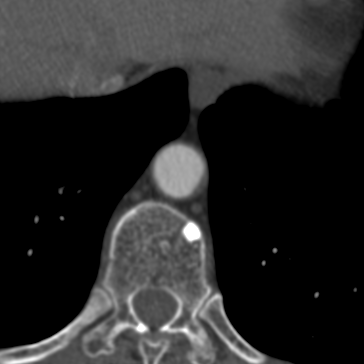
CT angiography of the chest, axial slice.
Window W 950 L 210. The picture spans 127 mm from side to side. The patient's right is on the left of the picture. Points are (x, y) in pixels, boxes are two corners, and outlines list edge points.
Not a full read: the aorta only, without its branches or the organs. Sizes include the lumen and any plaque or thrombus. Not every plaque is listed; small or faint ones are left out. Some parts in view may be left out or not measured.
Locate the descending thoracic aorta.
(154, 146)-(203, 197).
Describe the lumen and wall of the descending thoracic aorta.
Patent lumen: near 350 HU.
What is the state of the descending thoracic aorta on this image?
Not aneurysmal, dissected or narrowed.
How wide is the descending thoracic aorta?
19 x 17 mm.